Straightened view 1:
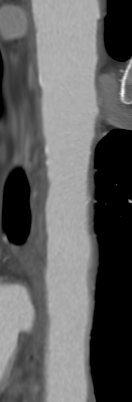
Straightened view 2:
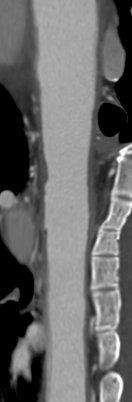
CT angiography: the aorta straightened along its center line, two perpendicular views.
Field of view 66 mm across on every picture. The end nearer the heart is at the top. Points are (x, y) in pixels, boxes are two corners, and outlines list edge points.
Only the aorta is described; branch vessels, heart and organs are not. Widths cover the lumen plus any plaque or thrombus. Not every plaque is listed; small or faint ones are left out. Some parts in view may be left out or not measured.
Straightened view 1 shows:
Aorta from the ascending part to the descending thoracic part (32, 0)-(99, 401): no aneurysm, dissection or stenosis, greatest width here about 30 mm.
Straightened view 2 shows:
Aorta from the ascending part to the descending thoracic part (33, 0)-(97, 401): single lumen, without aneurysm or stenosis, greatest width here about 30 mm.
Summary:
No aneurysm, dissection or stenosis here.